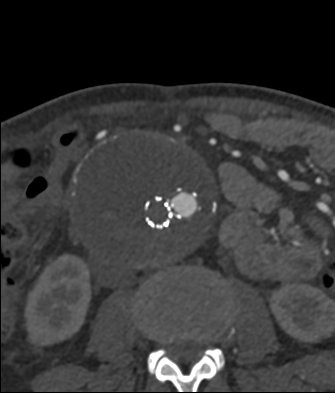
CT angiogram of the abdomen, axial slice.
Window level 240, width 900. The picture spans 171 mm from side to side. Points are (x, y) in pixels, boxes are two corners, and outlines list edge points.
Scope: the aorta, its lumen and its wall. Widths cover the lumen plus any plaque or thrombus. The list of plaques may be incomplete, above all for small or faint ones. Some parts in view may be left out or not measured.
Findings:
Abdominal aorta (68, 127)-(215, 266): aneurysmal dilatation, about 74 mm across. Contrast-filled lumen: (184, 204), on the left side. Non-calcified wall material: (115, 184), around most of the circumference, about 30 HU.
IMPRESSION
Aneurysm of the abdominal aorta. Non-calcified plaque or thrombus.